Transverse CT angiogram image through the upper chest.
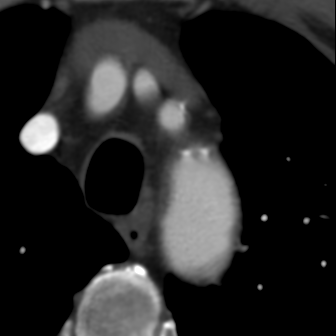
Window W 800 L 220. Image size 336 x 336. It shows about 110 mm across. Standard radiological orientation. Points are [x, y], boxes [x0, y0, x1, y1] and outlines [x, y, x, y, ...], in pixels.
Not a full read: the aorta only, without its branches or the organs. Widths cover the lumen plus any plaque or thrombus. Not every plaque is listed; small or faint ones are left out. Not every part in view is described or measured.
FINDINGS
Aortic arch [166, 154, 232, 270]: no aneurysm, dissection or stenosis, seen along its length, about 21 mm in width. Patent lumen: near 350 HU.
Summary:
No aneurysm, dissection or stenosis here.